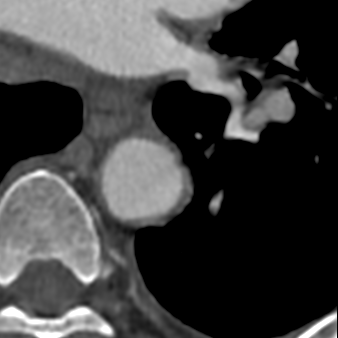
CT angiography of the chest, axial slice.
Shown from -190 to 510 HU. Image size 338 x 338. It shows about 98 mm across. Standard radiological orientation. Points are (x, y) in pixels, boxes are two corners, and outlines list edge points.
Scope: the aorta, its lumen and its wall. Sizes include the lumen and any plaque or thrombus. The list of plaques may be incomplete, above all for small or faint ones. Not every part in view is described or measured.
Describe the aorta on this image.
[{"segment": "descending aorta", "location": "(104, 139)-(181, 218)", "finding": "not aneurysmal, dissected or narrowed", "size": "about 23 mm across"}]